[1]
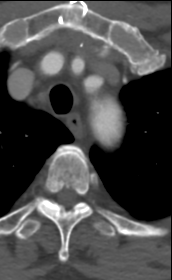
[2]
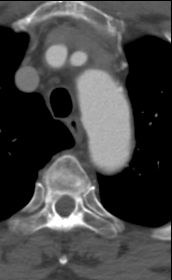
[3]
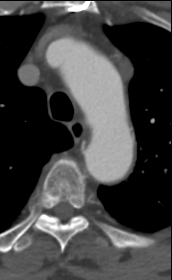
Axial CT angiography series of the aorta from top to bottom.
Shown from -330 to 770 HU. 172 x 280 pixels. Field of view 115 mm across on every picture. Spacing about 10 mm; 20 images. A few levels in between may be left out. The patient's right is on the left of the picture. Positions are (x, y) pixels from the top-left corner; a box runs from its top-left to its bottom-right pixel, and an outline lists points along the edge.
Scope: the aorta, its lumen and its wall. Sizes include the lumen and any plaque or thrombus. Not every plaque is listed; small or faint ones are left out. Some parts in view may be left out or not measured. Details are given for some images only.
Image 1. Aortic arch (93, 100)-(119, 140): single lumen, without aneurysm or stenosis, cut off-center by this plane.
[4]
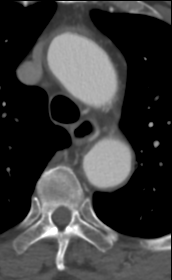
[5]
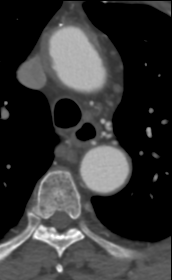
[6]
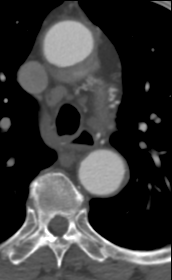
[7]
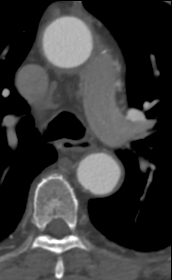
Image 4. Ascending aorta (44, 28)-(117, 109): borderline calibre; not dissected or narrowed, short axis about 37 mm (oblique cut). Non-calcified wall material: (78, 31), on the anterior side. Descending aorta (83, 138)-(130, 187): wider than usual, diameter about 33 mm.
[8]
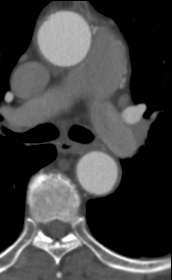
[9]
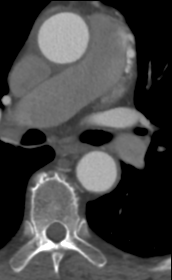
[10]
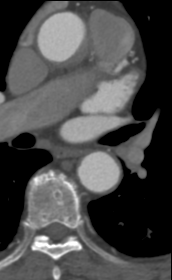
Image 9. Ascending aorta (38, 12)-(88, 63): no aneurysm, dissection or stenosis, about 34 mm across. Descending aorta (76, 151)-(118, 193): not aneurysmal, dissected or narrowed, diameter about 29 mm.
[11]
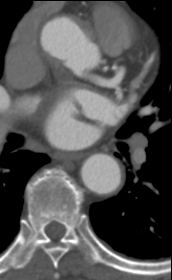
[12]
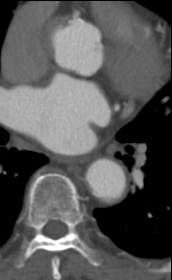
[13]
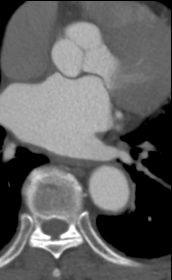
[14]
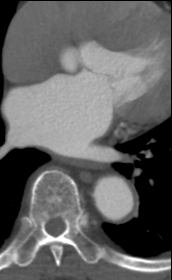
Image 11. Ascending aorta (40, 15)-(100, 79): mild dilatation, 44 x 36 mm. Contrast-filled lumen: (64, 40). Non-calcified wall material: (61, 71), along the right posterior wall; (84, 26), along the left anterior wall. Descending aorta (81, 153)-(123, 195): no aneurysm, dissection or stenosis, diameter about 29 mm.
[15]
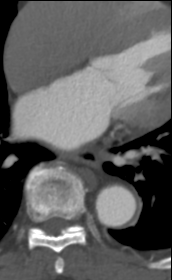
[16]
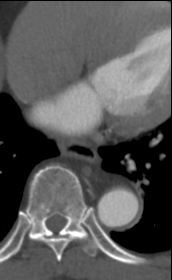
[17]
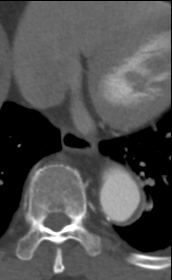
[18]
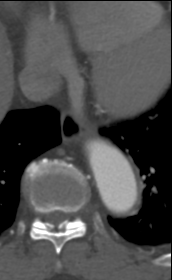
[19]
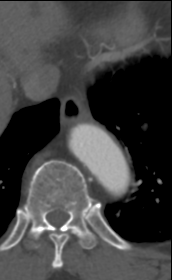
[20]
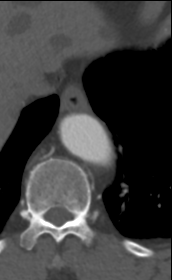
Image 15. Descending aorta (96, 183)-(139, 225): single lumen, without aneurysm or stenosis, about 29 mm across.
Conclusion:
Mild dilatation of the ascending aorta and descending aorta, seen from images 4 to 13. In the parts described, no dissection or stenosis on these images. Atherosclerosis, with non-calcified plaque or thrombus.